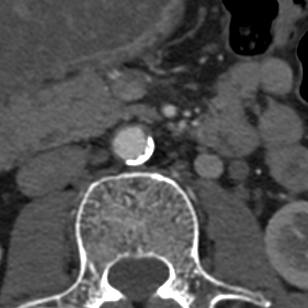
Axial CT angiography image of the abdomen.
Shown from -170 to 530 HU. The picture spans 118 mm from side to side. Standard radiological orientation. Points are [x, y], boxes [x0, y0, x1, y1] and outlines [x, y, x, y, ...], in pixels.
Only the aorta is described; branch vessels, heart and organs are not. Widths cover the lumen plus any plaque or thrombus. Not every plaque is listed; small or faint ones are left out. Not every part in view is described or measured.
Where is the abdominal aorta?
Outline [127, 128, 138, 128, 152, 138, 152, 153, 142, 163, 127, 163, 115, 151, 115, 138].
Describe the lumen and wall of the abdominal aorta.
Lumen: outline [127, 128, 138, 128, 145, 144, 138, 155, 123, 157, 116, 152, 118, 147, 115, 146, 115, 138]. Calcified plaque: [146, 156], along the left posterior wall.
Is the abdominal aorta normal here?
Single lumen, without aneurysm or stenosis.
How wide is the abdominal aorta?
15 x 14 mm.